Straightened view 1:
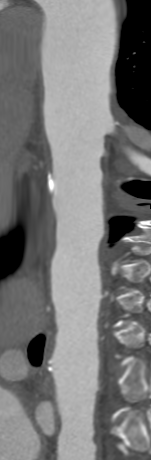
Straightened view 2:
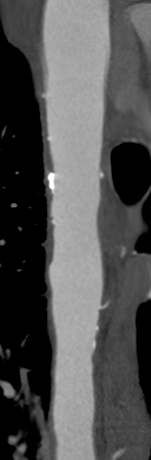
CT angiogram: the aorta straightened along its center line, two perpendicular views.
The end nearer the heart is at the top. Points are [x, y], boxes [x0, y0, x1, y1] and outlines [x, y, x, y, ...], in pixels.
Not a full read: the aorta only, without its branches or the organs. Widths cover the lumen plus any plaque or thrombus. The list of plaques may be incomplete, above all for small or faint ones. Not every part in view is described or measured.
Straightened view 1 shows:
Aorta from the ascending part to the descending thoracic part outline [33, 0, 113, 0, 117, 11, 109, 103, 118, 124, 103, 142, 99, 166, 105, 232, 98, 249, 103, 297, 92, 436, 98, 459, 57, 459, 61, 423, 48, 367, 57, 331, 49, 281, 55, 231, 45, 186, 52, 155, 42, 112, 42, 11]: no dissection or stenosis seen. Wall calcification: [51, 184].
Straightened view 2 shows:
Aorta from the ascending part to the descending thoracic part outline [45, 0, 109, 0, 110, 5, 111, 62, 100, 159, 104, 174, 97, 210, 103, 289, 92, 355, 96, 459, 54, 459, 55, 330, 48, 275, 53, 257, 52, 195, 45, 170, 52, 168, 47, 158, 45, 99, 38, 88, 43, 86, 40, 52]: no dissection or stenosis seen. Wall calcification: [50, 177]; [54, 221]; [93, 344].
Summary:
No dissection or stenosis here. Atherosclerosis, with aortic wall calcification.